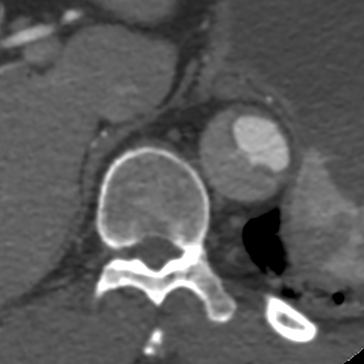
Axial CT angiography image of the aorta.
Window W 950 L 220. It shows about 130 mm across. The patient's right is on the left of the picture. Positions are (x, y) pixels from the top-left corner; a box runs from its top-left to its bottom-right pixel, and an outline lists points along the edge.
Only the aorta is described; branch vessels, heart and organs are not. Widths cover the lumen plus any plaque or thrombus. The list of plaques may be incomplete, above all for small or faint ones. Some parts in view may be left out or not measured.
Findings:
Aorta (198, 109)-(289, 200): dissection, about 33 mm across. True lumen: outline (248, 114) (275, 122) (287, 142) (289, 162) (277, 178) (273, 176) (274, 171) (264, 168) (247, 170) (243, 157) (234, 157) (233, 150) (220, 145) (217, 128) (224, 123) (229, 126) (240, 115) (245, 117), on the left anterior side, about 380 HU. False lumen: (224, 174), along the right posterior wall, about 150 HU.
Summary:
Dissection of the aorta.